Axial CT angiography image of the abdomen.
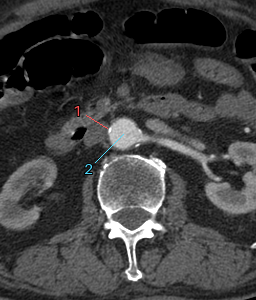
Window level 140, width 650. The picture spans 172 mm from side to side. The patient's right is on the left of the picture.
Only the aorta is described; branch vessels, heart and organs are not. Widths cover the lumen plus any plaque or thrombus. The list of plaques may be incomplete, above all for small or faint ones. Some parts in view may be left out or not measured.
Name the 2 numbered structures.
1. Wall calcification in the abdominal aorta.
2. Patent lumen of the abdominal aorta.
No aneurysm, dissection or stenosis here. Atherosclerosis, with aortic wall calcification.